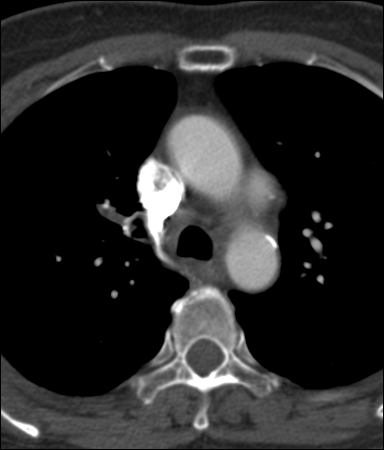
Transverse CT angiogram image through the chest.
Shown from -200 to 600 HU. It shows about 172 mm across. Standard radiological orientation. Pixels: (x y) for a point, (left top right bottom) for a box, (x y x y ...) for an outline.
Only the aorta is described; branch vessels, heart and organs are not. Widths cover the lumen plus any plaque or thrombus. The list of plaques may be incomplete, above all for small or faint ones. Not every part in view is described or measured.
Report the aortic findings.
Ascending aorta: (170 116 240 197)
- finding: single lumen, without aneurysm or stenosis
- size: short axis about 27 mm (oblique cut)
Descending aorta: (227 228 276 287)
- finding: not aneurysmal, dissected or narrowed
- size: about 22 mm wide, cut at a slant
- contrast-filled lumen: near 320 HU
- calcified plaque: (273 243), along the left anterior wall